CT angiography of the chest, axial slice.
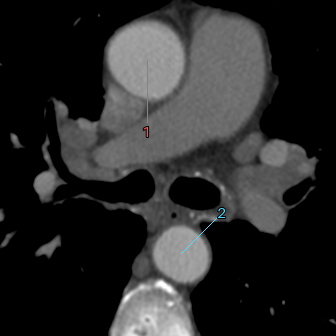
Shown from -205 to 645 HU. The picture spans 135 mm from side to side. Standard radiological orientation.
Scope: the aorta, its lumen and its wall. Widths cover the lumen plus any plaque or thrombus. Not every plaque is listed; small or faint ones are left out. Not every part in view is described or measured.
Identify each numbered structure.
1. Contrast-filled lumen of the ascending aorta.
2. Contrast-filled lumen of the descending thoracic aorta.
No aneurysm, dissection or stenosis here.